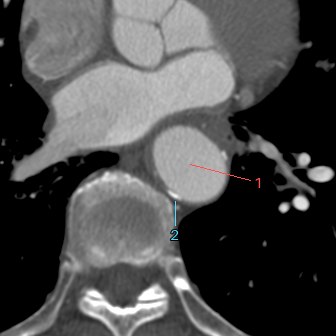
CT angiogram of the chest, axial slice.
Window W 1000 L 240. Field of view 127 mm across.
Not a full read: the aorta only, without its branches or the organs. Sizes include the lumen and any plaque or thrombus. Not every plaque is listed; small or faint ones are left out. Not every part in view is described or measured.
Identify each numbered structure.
1. Contrast-filled lumen of the descending thoracic aorta.
2. Calcified plaque in the descending thoracic aorta.
No aneurysm, dissection or stenosis here. Aortic wall calcification.